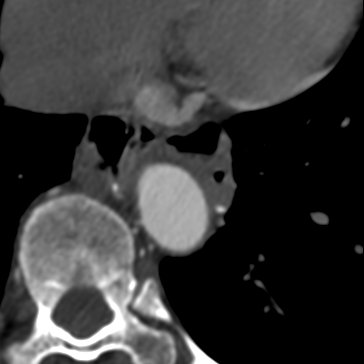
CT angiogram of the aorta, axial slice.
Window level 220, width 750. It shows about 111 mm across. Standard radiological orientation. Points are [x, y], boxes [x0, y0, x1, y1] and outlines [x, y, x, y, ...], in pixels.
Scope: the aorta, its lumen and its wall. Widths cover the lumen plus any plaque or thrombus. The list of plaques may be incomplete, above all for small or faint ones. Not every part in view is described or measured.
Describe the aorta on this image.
Aorta outline [152, 166, 179, 168, 201, 190, 205, 228, 190, 248, 174, 250, 164, 246, 141, 221, 139, 181]: no aneurysm, dissection or stenosis, about 20 mm wide, cut at a slant.